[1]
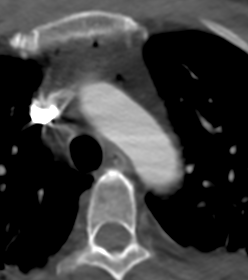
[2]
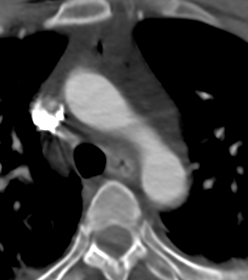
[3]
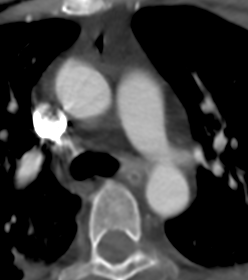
CT angiogram of the aorta, axial stack going downward.
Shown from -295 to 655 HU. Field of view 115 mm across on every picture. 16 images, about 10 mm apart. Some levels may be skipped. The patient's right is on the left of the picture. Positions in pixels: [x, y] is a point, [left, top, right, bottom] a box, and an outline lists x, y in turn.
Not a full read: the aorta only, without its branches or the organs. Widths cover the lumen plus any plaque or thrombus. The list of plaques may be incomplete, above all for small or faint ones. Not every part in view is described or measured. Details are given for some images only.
Image 3. Ascending aorta [56, 61, 109, 117]: unremarkable, measuring 28 by 23 mm. Descending aorta [146, 162, 187, 213]: normal, about 19 mm wide, cut at a slant.
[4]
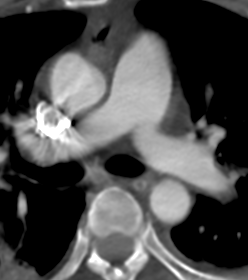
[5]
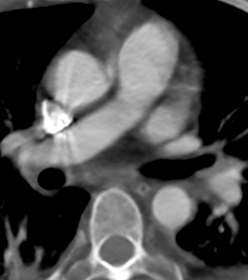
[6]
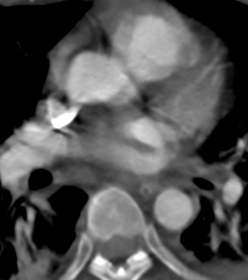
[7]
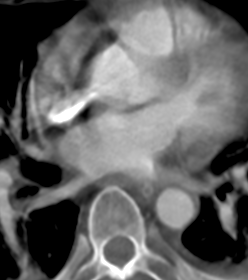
Image 4. Ascending aorta [51, 54, 104, 111]: unremarkable, measuring 26 by 24 mm. Descending aorta [151, 181, 189, 220]: normal, 19 x 18 mm.
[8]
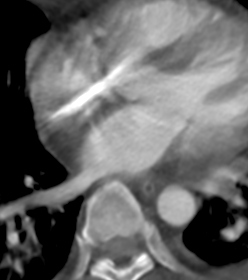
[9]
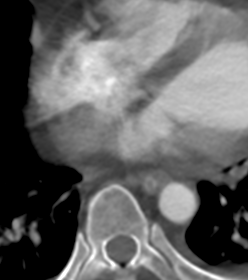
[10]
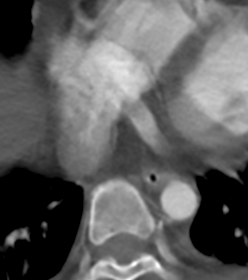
Image 9. Descending aorta [159, 184, 194, 220]: unremarkable, diameter about 17 mm.
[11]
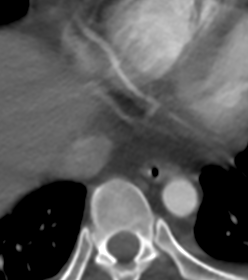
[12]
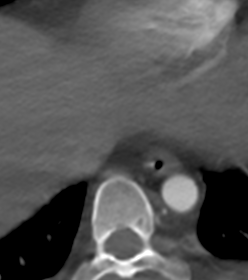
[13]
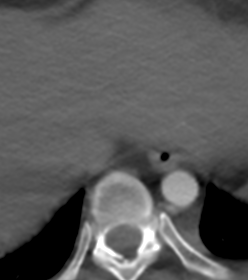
Image 13. Aorta [164, 172, 196, 205]: unremarkable, diameter about 15 mm.
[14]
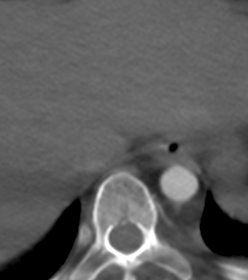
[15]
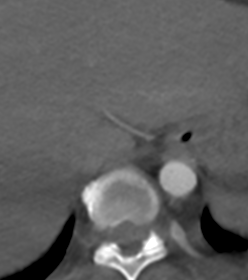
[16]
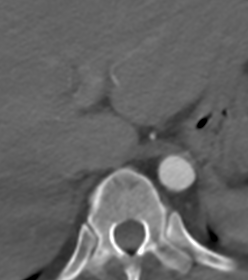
Image 16. Aorta [159, 157, 193, 187]: unremarkable, 17 x 14 mm.
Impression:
Normal aorta on these images.